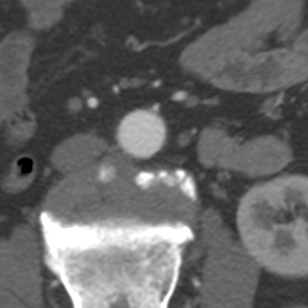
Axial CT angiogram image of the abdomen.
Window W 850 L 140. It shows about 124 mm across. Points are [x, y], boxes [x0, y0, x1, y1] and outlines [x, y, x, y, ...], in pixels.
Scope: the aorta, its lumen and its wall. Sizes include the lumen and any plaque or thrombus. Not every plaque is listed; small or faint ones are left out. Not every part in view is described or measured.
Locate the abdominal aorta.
Outline [135, 112, 148, 112, 157, 117, 164, 130, 160, 145, 148, 155, 135, 155, 120, 141, 121, 123].
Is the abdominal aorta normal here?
Not aneurysmal, dissected or narrowed.
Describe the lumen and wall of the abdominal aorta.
Patent lumen: near 320 HU.
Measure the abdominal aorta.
About 18 mm across.